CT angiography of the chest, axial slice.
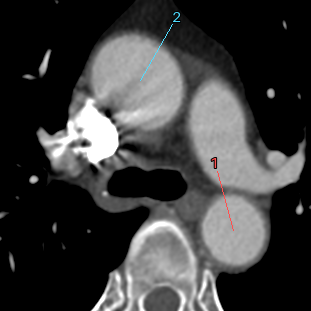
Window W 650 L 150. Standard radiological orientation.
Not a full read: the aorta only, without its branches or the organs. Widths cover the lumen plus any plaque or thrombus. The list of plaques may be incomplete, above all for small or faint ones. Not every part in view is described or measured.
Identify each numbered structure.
1. Lumen of the descending aorta.
2. Lumen of the ascending aorta.
No dissection or stenosis here.